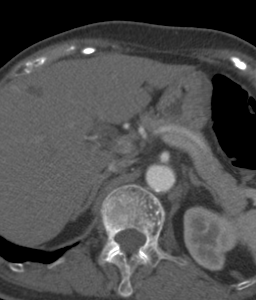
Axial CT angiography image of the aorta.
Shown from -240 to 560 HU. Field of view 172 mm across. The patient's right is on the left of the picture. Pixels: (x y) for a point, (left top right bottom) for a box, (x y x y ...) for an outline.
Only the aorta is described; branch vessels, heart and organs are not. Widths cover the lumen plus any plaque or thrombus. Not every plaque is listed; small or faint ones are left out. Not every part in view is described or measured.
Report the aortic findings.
[{"segment": "aorta", "location": "(147 166 174 190)", "finding": "not aneurysmal, dissected or narrowed", "size": "measuring 19 by 17 mm"}]